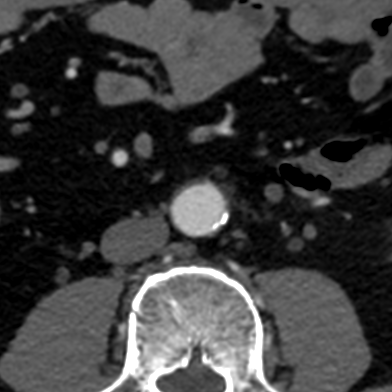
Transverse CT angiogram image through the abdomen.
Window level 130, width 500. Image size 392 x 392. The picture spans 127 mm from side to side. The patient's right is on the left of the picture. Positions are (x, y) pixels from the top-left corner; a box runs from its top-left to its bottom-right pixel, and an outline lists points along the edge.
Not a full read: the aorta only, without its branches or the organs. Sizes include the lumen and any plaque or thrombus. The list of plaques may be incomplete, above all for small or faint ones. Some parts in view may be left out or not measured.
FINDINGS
Abdominal aorta outline (193, 178) (212, 178) (231, 197) (229, 218) (214, 233) (189, 235) (174, 222) (174, 193) (183, 182): no aneurysm, dissection or stenosis, about 19 mm across. Contrast-filled lumen: outline (199, 184) (209, 184) (218, 191) (224, 201) (223, 213) (208, 233) (189, 235) (174, 222) (172, 205) (187, 188), near 230 HU. Wall calcification: (224, 219), along the left posterior wall.
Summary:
No aneurysm, dissection or stenosis here. Atherosclerosis, with calcified plaque.